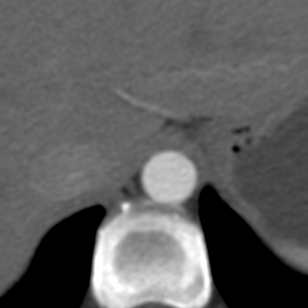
Axial CT angiogram image of the aorta.
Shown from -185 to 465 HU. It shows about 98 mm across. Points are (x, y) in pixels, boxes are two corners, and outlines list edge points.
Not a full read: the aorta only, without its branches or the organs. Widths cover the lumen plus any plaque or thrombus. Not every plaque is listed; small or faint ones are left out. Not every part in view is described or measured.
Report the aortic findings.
Aorta outline (157, 154) (181, 154) (194, 167) (194, 184) (179, 201) (155, 201) (144, 186) (144, 167): unremarkable, measuring 17 by 15 mm.